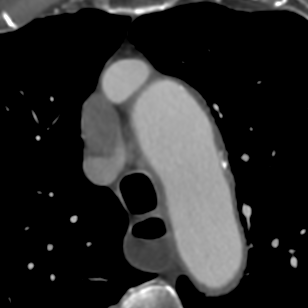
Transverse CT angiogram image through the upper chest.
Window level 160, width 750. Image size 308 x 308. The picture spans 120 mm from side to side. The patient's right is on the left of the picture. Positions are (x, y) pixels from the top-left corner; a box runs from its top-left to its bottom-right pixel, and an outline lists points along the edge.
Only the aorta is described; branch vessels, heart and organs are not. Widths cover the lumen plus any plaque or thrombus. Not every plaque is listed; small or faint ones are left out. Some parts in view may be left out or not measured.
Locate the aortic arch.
Outline (159, 80) (171, 80) (182, 86) (206, 115) (211, 133) (223, 141) (223, 153) (226, 156) (223, 177) (228, 185) (231, 213) (240, 238) (240, 262) (233, 275) (221, 285) (200, 282) (181, 256) (171, 223) (164, 182) (141, 147) (133, 120) (135, 104) (143, 89).
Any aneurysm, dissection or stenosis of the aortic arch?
Single lumen, without aneurysm or stenosis.
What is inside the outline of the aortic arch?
Patent lumen: about 270 HU.
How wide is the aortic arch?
Seen along its length, about 28 mm in width.